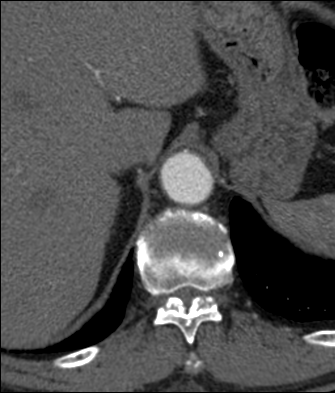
Axial CT angiogram image of the aorta.
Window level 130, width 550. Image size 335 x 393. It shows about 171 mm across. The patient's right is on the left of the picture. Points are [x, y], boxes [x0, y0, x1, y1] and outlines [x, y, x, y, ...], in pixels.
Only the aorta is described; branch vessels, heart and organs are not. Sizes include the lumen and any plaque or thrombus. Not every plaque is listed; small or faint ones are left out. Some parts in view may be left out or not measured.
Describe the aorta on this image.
Aorta [162, 151, 210, 202]: not aneurysmal, dissected or narrowed, measuring 27 by 24 mm.